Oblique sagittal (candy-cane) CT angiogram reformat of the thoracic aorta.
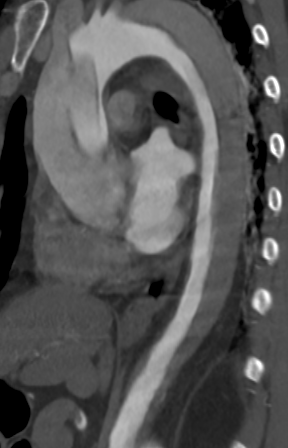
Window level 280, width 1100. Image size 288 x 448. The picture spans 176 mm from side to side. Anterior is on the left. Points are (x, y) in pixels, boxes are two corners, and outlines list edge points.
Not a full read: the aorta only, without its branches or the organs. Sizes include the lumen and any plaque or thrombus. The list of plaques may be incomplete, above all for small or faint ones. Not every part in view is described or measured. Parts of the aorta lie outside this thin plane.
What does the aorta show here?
Aorta from the ascending part to the diaphragm (34, 12)-(247, 447): dissection, greatest width here about 45 mm. True lumen: (104, 45), near 440 HU. False lumen: outline (52, 28) (60, 29) (68, 73) (90, 79) (82, 83) (80, 96) (66, 99) (65, 111) (70, 145) (77, 148) (74, 152) (90, 178) (50, 178) (35, 148) (36, 94) (42, 83) (52, 81) (43, 78) (49, 64) (42, 60) (49, 54) (47, 46) (58, 45) (49, 43); outline (172, 364) (176, 365) (177, 370) (173, 371) (173, 375) (165, 383) (163, 391) (159, 394) (154, 394) (161, 385) (166, 368); (206, 56).
Stanford type A dissection, since it involves the ascending aorta.